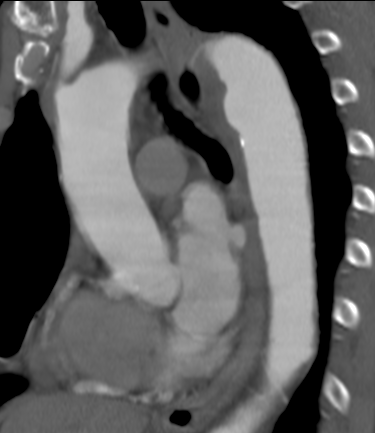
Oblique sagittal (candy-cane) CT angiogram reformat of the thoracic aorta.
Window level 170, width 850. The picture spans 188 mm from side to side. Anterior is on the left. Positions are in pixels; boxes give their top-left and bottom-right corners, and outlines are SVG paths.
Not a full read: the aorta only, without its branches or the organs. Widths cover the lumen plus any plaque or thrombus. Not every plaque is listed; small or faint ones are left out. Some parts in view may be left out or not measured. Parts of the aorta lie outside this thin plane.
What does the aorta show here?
Ascending aorta: outline M119 60L136 65L138 73L136 89L133 90L128 106L127 156L134 182L159 231H80L75 219L74 206L60 176L61 161L57 140L55 93L63 85L76 80L84 70Z
- finding: borderline in width, below aneurysm size; no dissection or stenosis
- size: greatest width here about 36 mm
Aorta from the arch to the descending thoracic part: outline M225 35L249 40L277 61L304 148L312 234L313 351L271 397L265 368L271 288L244 152L237 130L222 121L226 117L225 83L209 59L187 58H205L207 44Z
- finding: mildly dilated in the descending part
- size: greatest width here about 33 mm
- calcified plaque: (x=242, y=142)
Aorta: outline M262 393H266V406L264 402L263 414L250 432H212L222 425L224 427L230 424L242 408L250 407L251 403L252 405L254 403L255 407L257 398Z
- finding: no aneurysm, dissection or stenosis
- size: cut off-center by this plane